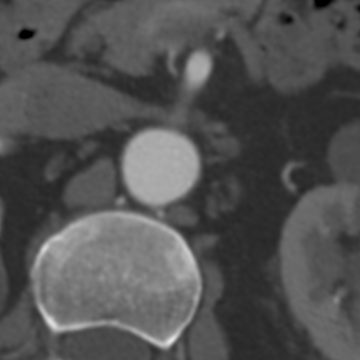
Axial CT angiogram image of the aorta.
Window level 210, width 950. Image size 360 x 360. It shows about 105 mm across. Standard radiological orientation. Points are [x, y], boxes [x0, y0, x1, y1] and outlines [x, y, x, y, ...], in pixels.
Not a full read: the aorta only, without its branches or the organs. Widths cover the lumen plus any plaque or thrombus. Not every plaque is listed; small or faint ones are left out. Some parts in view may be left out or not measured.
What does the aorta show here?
Aorta [122, 128, 199, 205]: no aneurysm, dissection or stenosis, diameter about 23 mm.